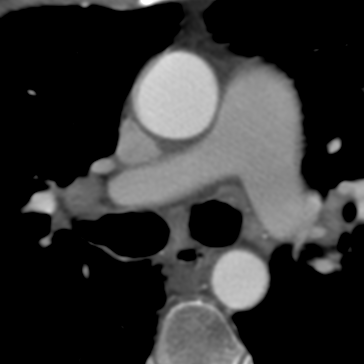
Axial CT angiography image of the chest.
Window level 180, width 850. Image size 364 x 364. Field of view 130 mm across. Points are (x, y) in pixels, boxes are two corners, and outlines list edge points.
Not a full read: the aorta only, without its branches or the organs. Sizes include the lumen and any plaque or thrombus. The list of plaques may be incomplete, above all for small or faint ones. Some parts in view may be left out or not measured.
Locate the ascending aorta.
(133, 51)-(218, 138).
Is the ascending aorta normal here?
Not aneurysmal, dissected or narrowed.
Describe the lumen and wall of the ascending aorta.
Lumen: near 400 HU.
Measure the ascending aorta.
About 31 mm across.
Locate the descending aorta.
(213, 251)-(266, 308).
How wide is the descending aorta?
Diameter about 20 mm.
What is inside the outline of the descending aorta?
Lumen: near 380 HU.
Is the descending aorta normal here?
Unremarkable.